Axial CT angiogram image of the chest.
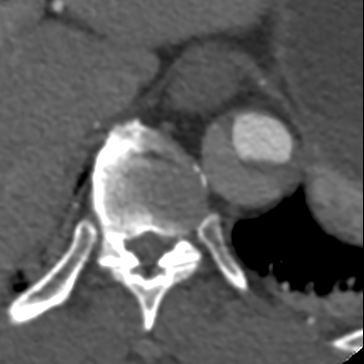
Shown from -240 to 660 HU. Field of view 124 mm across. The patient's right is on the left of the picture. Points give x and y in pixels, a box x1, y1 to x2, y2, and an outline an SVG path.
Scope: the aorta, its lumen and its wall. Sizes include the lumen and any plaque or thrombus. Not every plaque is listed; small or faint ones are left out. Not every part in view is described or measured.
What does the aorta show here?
Descending thoracic aorta x1=203 y1=110 x2=300 y2=205: dissected, with a true and a false lumen, diameter about 33 mm. True lumen: outline M240 112L267 114L279 120L292 137L290 160L284 164L238 160L237 168L227 166L221 160V151L230 140L234 115Z, on the anterior side, near 380 HU. False lumen: (x=252, y=187), on the posterior side, about 140 HU.